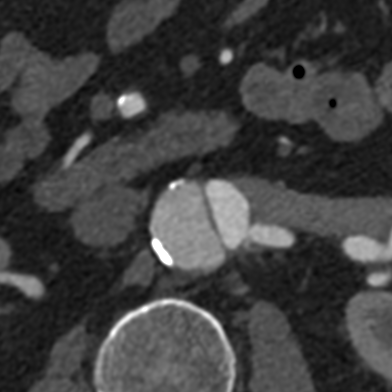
CT angiography of the abdomen, axial slice.
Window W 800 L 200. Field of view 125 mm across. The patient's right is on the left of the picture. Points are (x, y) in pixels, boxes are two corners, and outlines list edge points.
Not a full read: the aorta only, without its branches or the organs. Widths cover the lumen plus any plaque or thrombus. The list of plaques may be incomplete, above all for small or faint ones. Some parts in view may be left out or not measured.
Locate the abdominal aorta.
(152, 181)-(254, 268).
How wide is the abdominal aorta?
Measuring 34 by 28 mm.
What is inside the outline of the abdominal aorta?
True lumen: (229, 209), along the left wall, near 350 HU. False lumen: outline (188, 183) (200, 187) (204, 194) (205, 265) (197, 268) (177, 266) (152, 223) (156, 202) (164, 192), along the right wall, near 260 HU. Calcified plaque: (156, 244), along the right posterior wall; (172, 185), along the right anterior wall.
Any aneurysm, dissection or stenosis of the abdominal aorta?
Dissected, with a true and a false lumen.